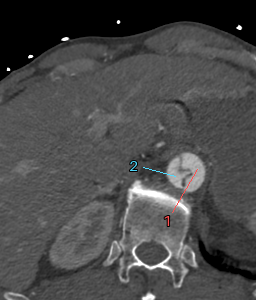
Axial CT angiogram image of the aorta.
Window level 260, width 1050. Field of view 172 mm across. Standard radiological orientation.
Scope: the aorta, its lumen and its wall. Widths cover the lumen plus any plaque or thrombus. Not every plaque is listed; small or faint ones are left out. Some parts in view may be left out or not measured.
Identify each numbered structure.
1. False lumen of the aorta.
2. True lumen of the aorta.
Dissection of the aorta.